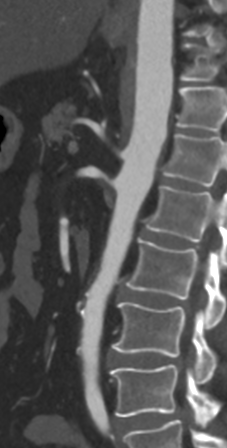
Sagittal CT angiogram reformat of the abdominal aorta.
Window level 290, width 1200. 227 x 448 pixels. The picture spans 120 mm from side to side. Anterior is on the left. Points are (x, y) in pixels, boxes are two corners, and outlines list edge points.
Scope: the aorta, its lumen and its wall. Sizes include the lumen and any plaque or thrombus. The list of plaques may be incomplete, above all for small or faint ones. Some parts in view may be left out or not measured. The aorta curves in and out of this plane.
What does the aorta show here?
Aorta from the descending thoracic part to the abdominal part outline (140, 0) (173, 0) (173, 108) (162, 162) (103, 305) (95, 377) (100, 394) (86, 394) (79, 310) (86, 306) (82, 296) (92, 271) (103, 262) (117, 196) (113, 184) (134, 124): not aneurysmal, dissected or narrowed, up to about 20 mm wide on this picture. Non-calcified plaque or thrombus: outline (97, 263) (101, 264) (100, 271) (91, 287) (87, 288) (87, 283); (108, 298); (160, 161). Calcified plaque: (82, 312).